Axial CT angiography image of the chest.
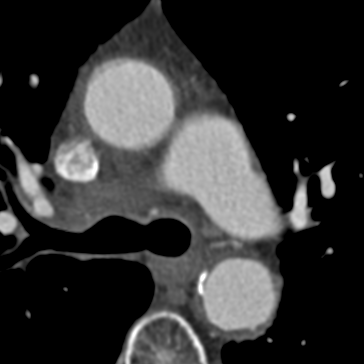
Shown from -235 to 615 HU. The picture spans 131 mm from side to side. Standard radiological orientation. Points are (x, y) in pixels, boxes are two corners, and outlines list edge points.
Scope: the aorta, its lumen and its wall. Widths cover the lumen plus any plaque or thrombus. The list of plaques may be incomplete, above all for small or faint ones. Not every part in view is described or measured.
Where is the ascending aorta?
(86, 61)-(172, 147).
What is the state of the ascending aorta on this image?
Single lumen, without aneurysm or stenosis.
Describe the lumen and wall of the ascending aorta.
Patent lumen: about 360 HU.
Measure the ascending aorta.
Measuring 32 by 31 mm.
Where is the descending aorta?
(196, 260)-(277, 335).
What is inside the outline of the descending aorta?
Patent lumen: outline (227, 260) (253, 261) (267, 271) (273, 306) (263, 322) (226, 329) (209, 318) (205, 308) (209, 277) (218, 265). Non-calcified wall material: (237, 331), on the posterior side, near 50 HU. Wall calcification: (202, 277), along the right wall.
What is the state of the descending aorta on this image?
Single lumen, without aneurysm or stenosis.
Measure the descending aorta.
Measuring 30 by 27 mm.